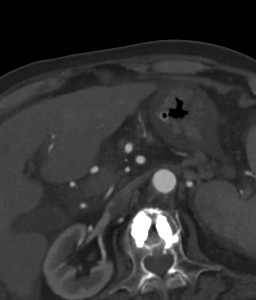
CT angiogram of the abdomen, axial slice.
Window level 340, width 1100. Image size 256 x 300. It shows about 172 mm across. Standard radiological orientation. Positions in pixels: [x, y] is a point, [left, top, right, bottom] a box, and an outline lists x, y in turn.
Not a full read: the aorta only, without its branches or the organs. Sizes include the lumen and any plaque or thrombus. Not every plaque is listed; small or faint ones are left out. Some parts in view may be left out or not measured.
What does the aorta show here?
Abdominal aorta [151, 169, 175, 197]: single lumen, without aneurysm or stenosis, 20 x 17 mm. Lumen: [164, 180], about 500 HU. Non-calcified plaque or thrombus: outline [152, 184, 160, 192, 171, 193, 167, 197, 159, 197, 151, 189], along the posterior wall.